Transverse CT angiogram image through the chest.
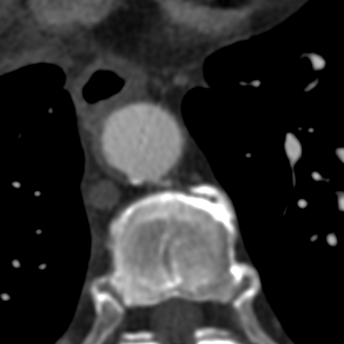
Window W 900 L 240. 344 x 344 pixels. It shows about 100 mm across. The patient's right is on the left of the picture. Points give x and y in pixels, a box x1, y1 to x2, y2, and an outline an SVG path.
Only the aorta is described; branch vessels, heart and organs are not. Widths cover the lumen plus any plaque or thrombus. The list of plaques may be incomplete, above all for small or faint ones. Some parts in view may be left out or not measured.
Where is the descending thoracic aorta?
Outline M135 105L158 109L177 130V152L156 177L132 179L105 149L109 119L117 111Z.
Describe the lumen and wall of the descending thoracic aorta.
Patent lumen: about 330 HU.
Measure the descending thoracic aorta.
Measuring 22 by 21 mm.
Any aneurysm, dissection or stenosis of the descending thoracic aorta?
Not aneurysmal, dissected or narrowed.